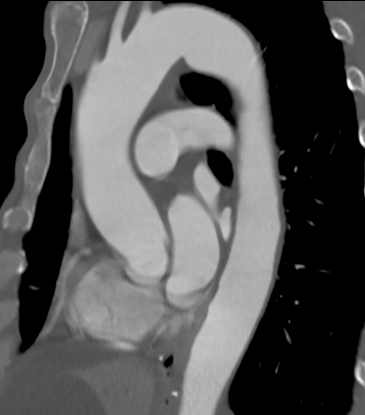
Oblique sagittal (candy-cane) CT angiography reformat of the thoracic aorta.
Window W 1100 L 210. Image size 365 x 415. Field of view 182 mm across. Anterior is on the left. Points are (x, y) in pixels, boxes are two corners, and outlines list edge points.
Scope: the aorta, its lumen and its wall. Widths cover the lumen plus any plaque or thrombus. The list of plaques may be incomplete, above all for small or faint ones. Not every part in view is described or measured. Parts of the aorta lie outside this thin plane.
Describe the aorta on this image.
Aorta from the ascending part to the descending thoracic part outline (184, 7) (222, 15) (252, 44) (261, 70) (279, 223) (265, 297) (212, 414) (180, 409) (192, 344) (236, 233) (239, 91) (185, 59) (167, 70) (127, 144) (128, 163) (154, 206) (88, 206) (77, 143) (78, 106) (92, 63) (106, 56) (112, 40) (125, 40) (148, 8) (158, 13): single lumen, without aneurysm or stenosis, up to about 32 mm wide on this picture.